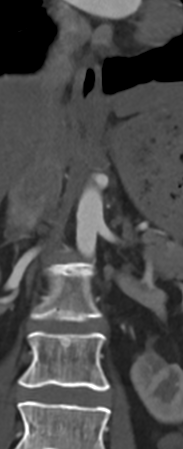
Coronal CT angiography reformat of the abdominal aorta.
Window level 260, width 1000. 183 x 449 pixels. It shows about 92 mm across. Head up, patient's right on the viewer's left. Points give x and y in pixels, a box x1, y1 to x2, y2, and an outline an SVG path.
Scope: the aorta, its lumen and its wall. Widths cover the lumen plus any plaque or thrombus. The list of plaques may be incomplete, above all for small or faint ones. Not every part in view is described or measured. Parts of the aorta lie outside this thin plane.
FINDINGS
Abdominal aorta outline M87 190H95L99 196L103 223L100 229L95 231L92 254L82 252L77 240L78 207Z: not aneurysmal, dissected or narrowed, up to about 12 mm wide on this picture.
Summary:
No aneurysm, dissection or stenosis here.